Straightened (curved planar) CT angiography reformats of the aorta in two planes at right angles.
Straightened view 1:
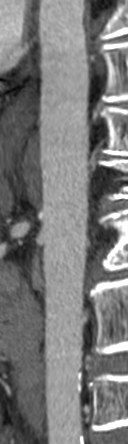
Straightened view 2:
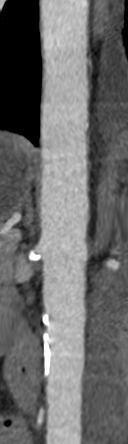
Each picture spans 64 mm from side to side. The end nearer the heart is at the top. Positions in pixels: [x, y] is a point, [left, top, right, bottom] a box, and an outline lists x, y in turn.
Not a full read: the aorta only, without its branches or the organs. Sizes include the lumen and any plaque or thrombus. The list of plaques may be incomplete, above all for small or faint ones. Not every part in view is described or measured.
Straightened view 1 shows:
Aorta from the descending thoracic part to the abdominal part [38, 0, 89, 443]: not aneurysmal, dissected or narrowed, greatest width here about 24 mm. Non-calcified wall material: [86, 20]. Wall calcification: [79, 375]; [81, 439].
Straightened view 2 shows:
Aorta from the descending thoracic part to the abdominal part [38, 0, 89, 443]: no aneurysm, dissection or stenosis, greatest width here about 24 mm. Wall calcification: [45, 319]; [47, 359].
Impression:
No aneurysm, dissection or stenosis here. Atherosclerosis, with calcified and non-calcified wall material.